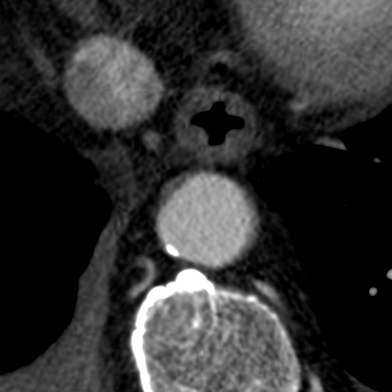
Transverse CT angiogram image through the chest.
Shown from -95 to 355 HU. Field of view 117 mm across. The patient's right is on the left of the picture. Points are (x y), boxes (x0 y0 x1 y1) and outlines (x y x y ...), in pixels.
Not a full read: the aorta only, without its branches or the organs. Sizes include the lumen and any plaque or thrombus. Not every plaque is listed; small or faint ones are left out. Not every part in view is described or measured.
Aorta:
Descending thoracic aorta outline (201 174 231 181 249 208 247 240 222 265 172 256 158 233 161 210 177 190): single lumen, without aneurysm or stenosis, measuring 28 by 26 mm. Contrast-filled lumen: about 190 HU. Calcified plaque: (171 250), on the right posterior side.
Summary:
No aneurysm, dissection or stenosis here. Calcified plaque.